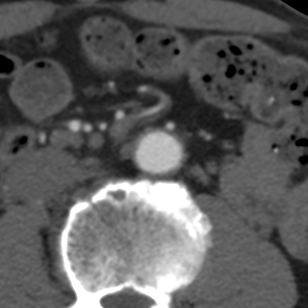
CT angiogram of the abdomen, axial slice.
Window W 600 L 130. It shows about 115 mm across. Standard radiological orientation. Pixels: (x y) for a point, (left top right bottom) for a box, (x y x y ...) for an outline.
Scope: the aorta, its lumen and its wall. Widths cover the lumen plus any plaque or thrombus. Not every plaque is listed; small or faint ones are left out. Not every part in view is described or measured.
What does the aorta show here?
Abdominal aorta: (133 127 182 178)
- finding: not aneurysmal, dissected or narrowed
- size: measuring 19 by 19 mm
- lumen: outline (157 131 171 136 181 146 179 164 161 173 142 169 136 157 142 137), near 270 HU